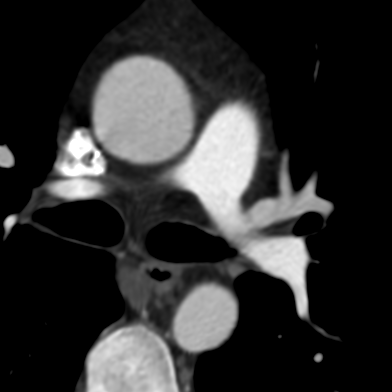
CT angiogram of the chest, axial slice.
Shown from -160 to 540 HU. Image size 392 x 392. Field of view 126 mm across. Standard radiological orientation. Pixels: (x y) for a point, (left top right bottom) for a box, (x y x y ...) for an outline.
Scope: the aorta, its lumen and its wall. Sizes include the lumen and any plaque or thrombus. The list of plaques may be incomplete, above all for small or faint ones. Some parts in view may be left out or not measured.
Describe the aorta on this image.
[{"segment": "ascending aorta", "location": "outline (130 58 152 58 166 64 181 79 189 95 192 135 167 158 137 163 114 154 95 135 95 97 99 85 116 64)", "finding": "single lumen, without aneurysm or stenosis", "size": "measuring 34 by 32 mm"},
{"segment": "descending aorta", "location": "outline (199 286 226 290 235 303 235 320 216 345 186 349 174 337 174 317 186 297)", "finding": "normal", "size": "about 18 mm wide, cut at a slant"}]